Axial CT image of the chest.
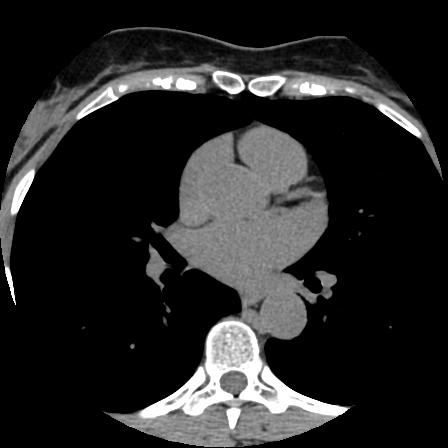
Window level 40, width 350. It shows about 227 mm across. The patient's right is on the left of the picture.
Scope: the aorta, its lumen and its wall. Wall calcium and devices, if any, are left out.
The image passes through the proximal ascending aorta and descending thoracic aorta.
Conclusion:
This is an unenhanced scan. Attenuation in the aorta is near 50 HU. No aortic aneurysm.